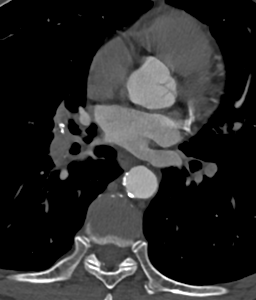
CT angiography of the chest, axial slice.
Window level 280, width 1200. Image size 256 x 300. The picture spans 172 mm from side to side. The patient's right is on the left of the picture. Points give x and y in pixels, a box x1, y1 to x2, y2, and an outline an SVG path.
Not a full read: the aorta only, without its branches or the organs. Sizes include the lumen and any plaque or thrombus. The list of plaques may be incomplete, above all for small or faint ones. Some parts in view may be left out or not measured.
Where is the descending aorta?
x1=122 y1=166 x2=157 y2=198.
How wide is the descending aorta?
Measuring 24 by 22 mm.
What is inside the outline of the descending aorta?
Contrast-filled lumen: near 470 HU. Wall calcification: (x=124, y=183), on the right side; (x=130, y=195), along the right posterior wall.
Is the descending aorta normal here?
No aneurysm, dissection or stenosis.